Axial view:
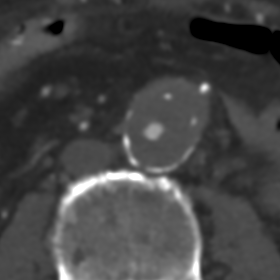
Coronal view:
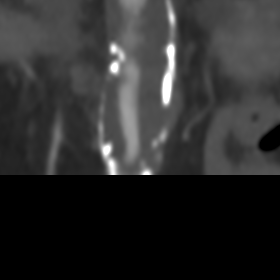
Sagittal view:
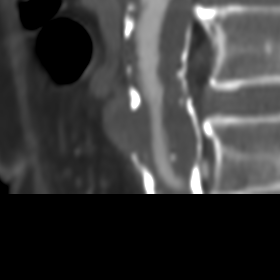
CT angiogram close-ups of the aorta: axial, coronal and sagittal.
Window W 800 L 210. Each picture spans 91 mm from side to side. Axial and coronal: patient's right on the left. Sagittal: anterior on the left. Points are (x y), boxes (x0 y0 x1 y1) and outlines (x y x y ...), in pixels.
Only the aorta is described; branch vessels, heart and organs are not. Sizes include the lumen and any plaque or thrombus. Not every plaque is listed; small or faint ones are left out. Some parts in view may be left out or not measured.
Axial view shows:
Abdominal aorta outline (159 78 194 84 205 95 207 118 192 151 176 168 150 172 129 161 123 145 123 126 131 116 133 100): stenosis, measuring 33 by 25 mm. Patent lumen: (153 131), on the right posterior side, 5% of the cross-section, near 300 HU. Non-calcified plaque or thrombus: (176 129). Calcified plaque: (126 141), on the right posterior side.
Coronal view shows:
Abdominal aorta outline (105 0 170 0 174 11 176 67 173 72 160 75 176 77 173 86 179 89 181 105 175 112 178 121 174 129 157 150 159 163 153 174 107 174 99 148 105 73 115 60 109 48 109 8): stenosis, greatest width here about 24 mm. Patent lumen: (128 112). Non-calcified plaque or thrombus: (141 30). Calcified plaque: (106 150); (114 67); (170 51).
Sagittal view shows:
Abdominal aorta outline (125 0 188 0 190 13 184 24 190 26 190 48 186 90 180 94 190 95 203 127 201 162 188 166 200 168 203 193 146 193 142 173 129 153 121 152 107 136 105 111 129 66 121 36): stenosis, up to about 26 mm wide on this picture. Patent lumen: (149 29). Non-calcified plaque or thrombus: (130 130); (176 124). Calcified plaque: (128 28); (148 182); (190 109).
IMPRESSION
Stenosis of the abdominal aorta. Calcified plaque.